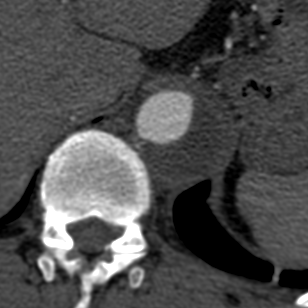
Axial CT angiography image of the aorta.
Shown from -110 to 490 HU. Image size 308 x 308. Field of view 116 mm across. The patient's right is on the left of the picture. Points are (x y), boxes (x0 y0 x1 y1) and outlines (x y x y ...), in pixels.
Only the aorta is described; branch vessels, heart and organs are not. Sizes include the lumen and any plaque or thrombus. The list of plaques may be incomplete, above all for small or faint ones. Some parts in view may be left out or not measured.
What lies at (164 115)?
True lumen of the aorta.
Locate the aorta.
(137 85 229 178).
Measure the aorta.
36 x 35 mm.
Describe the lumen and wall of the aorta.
True lumen: outline (164 92 180 92 188 96 191 102 189 120 182 134 160 142 139 134 141 126 137 124 137 119 144 103), on the right anterior side. Non-calcified wall material: (200 146), near 20 HU.
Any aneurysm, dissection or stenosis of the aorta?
Dissected segment.